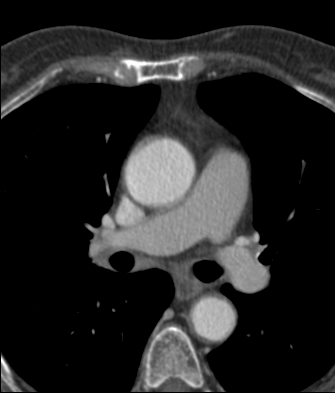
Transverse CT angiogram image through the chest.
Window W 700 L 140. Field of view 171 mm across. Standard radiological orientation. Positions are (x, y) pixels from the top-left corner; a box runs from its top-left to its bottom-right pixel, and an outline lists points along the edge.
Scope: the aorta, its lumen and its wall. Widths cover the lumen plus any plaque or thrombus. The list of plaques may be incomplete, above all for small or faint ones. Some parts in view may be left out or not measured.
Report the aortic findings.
Ascending aorta (127, 140)-(193, 202): no aneurysm, dissection or stenosis, diameter about 33 mm. Patent lumen: near 300 HU.
Descending thoracic aorta (193, 299)-(233, 340): no aneurysm, dissection or stenosis, 22 x 21 mm.